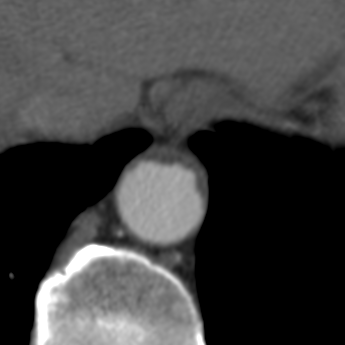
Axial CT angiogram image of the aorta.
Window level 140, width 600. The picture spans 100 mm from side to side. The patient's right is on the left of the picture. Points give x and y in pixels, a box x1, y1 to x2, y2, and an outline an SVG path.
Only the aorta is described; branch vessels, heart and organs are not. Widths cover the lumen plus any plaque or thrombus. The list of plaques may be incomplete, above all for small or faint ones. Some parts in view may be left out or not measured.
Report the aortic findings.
Aorta x1=120 y1=145 x2=206 y2=240: single lumen, without aneurysm or stenosis, 29 x 25 mm. Contrast-filled lumen: (x=159, y=202), near 220 HU. Non-calcified wall material: outline M159 145H178L192 152L206 173V192L196 190V176L180 164L142 160L145 152Z, on the left anterior side.